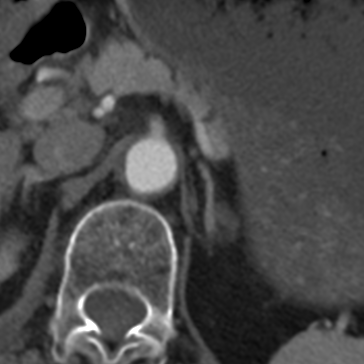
Axial CT angiography image of the abdomen.
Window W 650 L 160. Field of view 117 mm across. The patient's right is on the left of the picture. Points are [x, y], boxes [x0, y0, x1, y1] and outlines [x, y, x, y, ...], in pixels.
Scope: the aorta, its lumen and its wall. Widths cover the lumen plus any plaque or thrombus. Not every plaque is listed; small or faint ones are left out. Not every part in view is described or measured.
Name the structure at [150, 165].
Contrast-filled lumen of the abdominal aorta.
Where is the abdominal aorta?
[127, 137, 175, 192].
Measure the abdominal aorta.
Measuring 18 by 16 mm.
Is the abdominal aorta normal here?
Not aneurysmal, dissected or narrowed.
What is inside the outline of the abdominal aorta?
Contrast-filled lumen: about 300 HU.